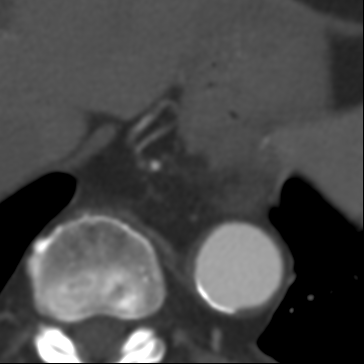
Transverse CT angiography image through the aorta.
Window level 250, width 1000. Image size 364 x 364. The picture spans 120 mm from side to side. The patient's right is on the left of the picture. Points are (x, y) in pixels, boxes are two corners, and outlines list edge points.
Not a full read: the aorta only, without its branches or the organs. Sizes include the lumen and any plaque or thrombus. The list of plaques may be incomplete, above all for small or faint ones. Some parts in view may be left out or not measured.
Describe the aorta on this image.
[{"segment": "aorta", "location": "(190, 222)-(282, 314)", "finding": "wider than usual", "size": "about 31 mm across", "patent lumen": "near 390 HU", "calcified plaque": "(204, 294), along the right posterior wall"}]